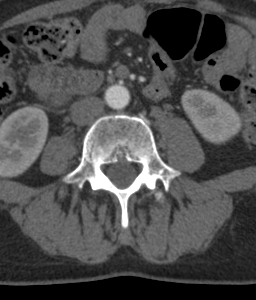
Axial CT angiography image of the abdomen.
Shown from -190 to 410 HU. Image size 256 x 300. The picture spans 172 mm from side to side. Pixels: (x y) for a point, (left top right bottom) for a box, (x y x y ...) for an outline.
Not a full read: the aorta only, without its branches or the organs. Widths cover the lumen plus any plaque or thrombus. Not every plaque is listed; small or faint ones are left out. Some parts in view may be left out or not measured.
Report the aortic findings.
Abdominal aorta (106 86 129 107): not aneurysmal, dissected or narrowed, about 15 mm across. Lumen: about 240 HU.